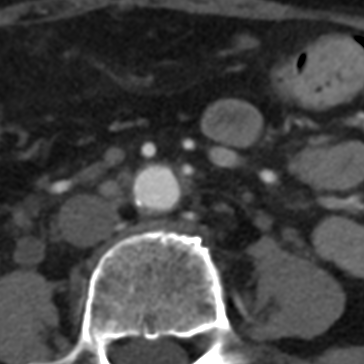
Transverse CT angiogram image through the abdomen.
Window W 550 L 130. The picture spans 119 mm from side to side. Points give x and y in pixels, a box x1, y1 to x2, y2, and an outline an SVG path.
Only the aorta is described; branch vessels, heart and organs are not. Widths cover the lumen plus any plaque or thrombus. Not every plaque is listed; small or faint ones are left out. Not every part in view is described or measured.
FINDINGS
Abdominal aorta outline M148 166H164L181 185L177 206L162 217L142 213L131 198L135 177Z: single lumen, without aneurysm or stenosis, measuring 17 by 17 mm. Contrast-filled lumen: outline M148 166H164L177 181L179 196L168 209L143 204L135 197V177Z, about 240 HU. Non-calcified plaque or thrombus: (x=152, y=211), on the posterior side.
Summary:
No aneurysm, dissection or stenosis here. Atherosclerosis, with non-calcified plaque or thrombus.